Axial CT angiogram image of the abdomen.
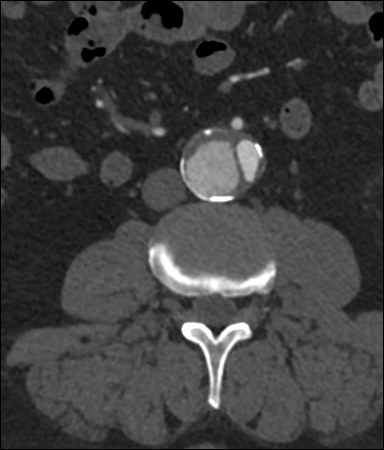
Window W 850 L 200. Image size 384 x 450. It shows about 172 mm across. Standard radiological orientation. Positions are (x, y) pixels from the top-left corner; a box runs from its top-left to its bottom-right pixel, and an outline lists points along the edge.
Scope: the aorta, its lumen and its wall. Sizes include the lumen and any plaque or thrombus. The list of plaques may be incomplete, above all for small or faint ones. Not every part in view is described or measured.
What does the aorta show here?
Abdominal aorta (180, 128)-(261, 201): dissection, measuring 37 by 32 mm. True lumen: outline (241, 140) (251, 141) (257, 158) (257, 170) (252, 179) (243, 176) (240, 167) (236, 147), on the left side, near 380 HU. False lumen: (209, 174), along the right posterior wall, about 270 HU. Non-calcified plaque or thrombus: outline (223, 131) (237, 132) (242, 138) (234, 148) (227, 140) (210, 140) (201, 143) (188, 158) (184, 157) (188, 145) (194, 138) (201, 135) (210, 137) (213, 132), along the anterior wall; outline (239, 180) (248, 183) (248, 188) (238, 195) (232, 194), on the left posterior side. Calcified plaque: (207, 132), on the anterior side; (258, 147), on the left side.